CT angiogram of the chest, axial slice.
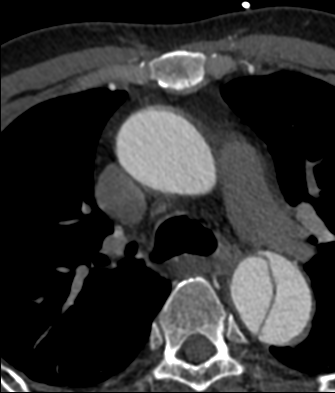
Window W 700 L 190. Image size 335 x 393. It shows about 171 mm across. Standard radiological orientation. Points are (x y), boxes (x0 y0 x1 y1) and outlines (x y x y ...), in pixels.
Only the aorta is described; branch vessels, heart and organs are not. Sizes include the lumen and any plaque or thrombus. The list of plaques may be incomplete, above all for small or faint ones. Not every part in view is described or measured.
FINDINGS
Ascending aorta outline (148 109 164 110 178 115 198 132 213 159 214 182 208 189 198 193 156 189 138 180 122 165 118 156 118 135 121 128 133 115): borderline in width, below aneurysm size; no dissection or stenosis, short axis about 39 mm (oblique cut).
Descending aorta outline (260 252 277 254 289 261 299 271 308 288 308 319 298 334 281 344 263 341 253 332 242 320 232 298 232 280 238 265 244 259 254 257): dissection, about 38 mm wide, cut at a slant. True lumen: outline (250 257 260 257 266 262 271 284 269 305 256 332 253 332 242 320 240 310 237 309 232 298 234 272 244 259), along the right wall. False lumen: outline (267 252 277 254 289 261 299 271 308 288 308 319 298 334 281 344 267 342 261 332 276 295 275 278 272 275 270 260 266 256), along the left wall, about 320 HU.
Conclusion:
Borderline calibre of the ascending aorta. Dissection of the descending aorta. The ascending aorta is spared here and on the rest of the scan: Stanford type B.